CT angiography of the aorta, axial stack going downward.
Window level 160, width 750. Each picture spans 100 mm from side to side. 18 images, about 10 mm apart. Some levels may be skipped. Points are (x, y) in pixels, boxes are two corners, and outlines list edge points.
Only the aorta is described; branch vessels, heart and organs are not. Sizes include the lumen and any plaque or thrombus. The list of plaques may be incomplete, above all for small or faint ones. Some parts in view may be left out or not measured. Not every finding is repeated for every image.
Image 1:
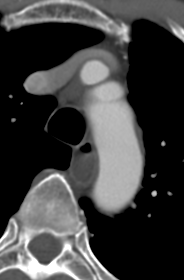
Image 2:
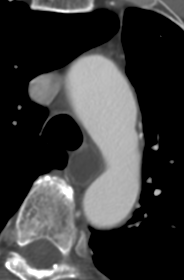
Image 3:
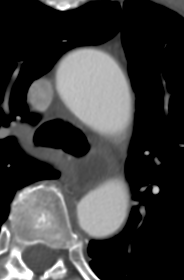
Image 1. Aortic arch outline (97, 86) (110, 88) (119, 95) (119, 100) (127, 108) (130, 115) (133, 135) (139, 153) (139, 175) (136, 187) (118, 207) (105, 207) (96, 198) (96, 186) (100, 176) (100, 155) (94, 123) (91, 118) (91, 107) (97, 101) (95, 96): single lumen, without aneurysm or stenosis, cut lengthwise, about 21 mm wide.
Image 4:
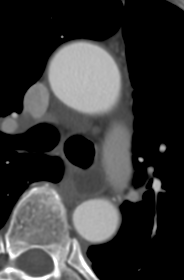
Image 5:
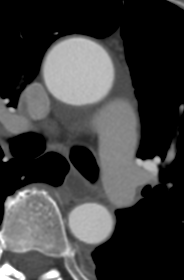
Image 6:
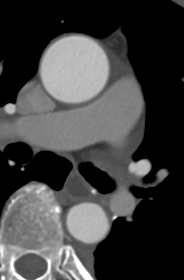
Image 6. Ascending aorta outline (68, 37) (87, 38) (95, 43) (105, 55) (107, 72) (103, 86) (93, 96) (85, 100) (60, 100) (47, 90) (42, 79) (42, 63) (47, 51) (53, 44): borderline calibre; not dissected or narrowed, about 36 mm across. Descending aorta outline (81, 204) (96, 205) (105, 216) (106, 230) (94, 241) (78, 239) (69, 230) (68, 215) (70, 210): no aneurysm, dissection or stenosis, 22 x 21 mm.
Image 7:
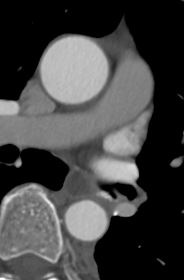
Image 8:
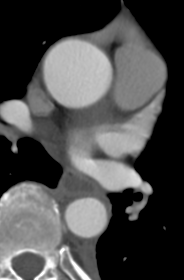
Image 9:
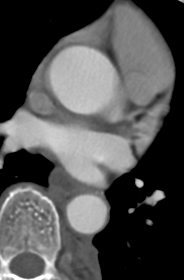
Image 7. Ascending aorta outline (69, 37) (88, 39) (98, 47) (106, 61) (106, 76) (103, 84) (94, 95) (83, 101) (67, 102) (54, 97) (44, 86) (42, 80) (41, 65) (47, 51) (55, 43): slightly wide (borderline), with no dissection or stenosis, about 36 mm across. Descending aorta outline (81, 202) (93, 202) (105, 215) (104, 230) (92, 239) (77, 237) (69, 230) (67, 225) (67, 211) (73, 205): single lumen, without aneurysm or stenosis, 22 x 21 mm.
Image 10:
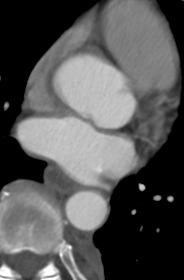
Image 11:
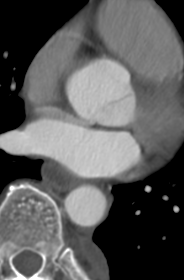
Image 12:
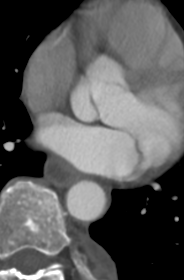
Image 12. Descending aorta outline (81, 182) (93, 183) (103, 193) (103, 205) (99, 213) (89, 219) (78, 218) (68, 207) (70, 190): no aneurysm, dissection or stenosis, about 20 mm across.
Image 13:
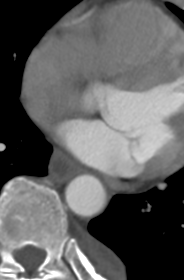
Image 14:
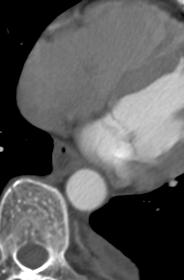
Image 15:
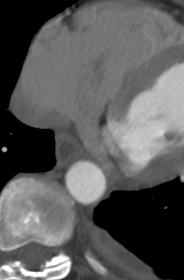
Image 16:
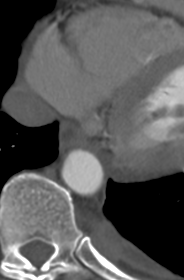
Image 16. Descending aorta outline (73, 152) (86, 152) (92, 155) (100, 166) (100, 181) (90, 192) (77, 191) (64, 178) (65, 164): no aneurysm, dissection or stenosis, measuring 23 by 20 mm.
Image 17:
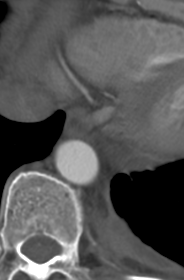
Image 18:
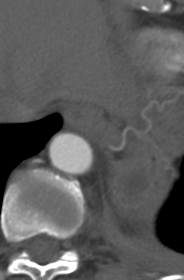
Image 17. Aorta outline (73, 141) (87, 145) (95, 157) (95, 171) (89, 180) (84, 182) (76, 182) (64, 176) (58, 167) (60, 148): not aneurysmal, dissected or narrowed, about 20 mm wide, cut at a slant.
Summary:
Borderline calibre of the ascending aorta, seen from images 4 to 8. No dissection or stenosis on these images.